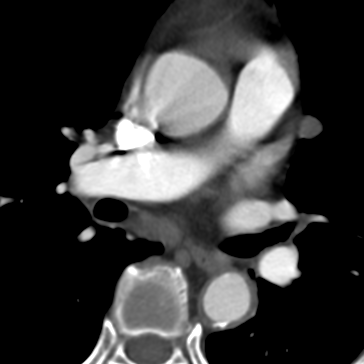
Axial CT angiography image of the chest.
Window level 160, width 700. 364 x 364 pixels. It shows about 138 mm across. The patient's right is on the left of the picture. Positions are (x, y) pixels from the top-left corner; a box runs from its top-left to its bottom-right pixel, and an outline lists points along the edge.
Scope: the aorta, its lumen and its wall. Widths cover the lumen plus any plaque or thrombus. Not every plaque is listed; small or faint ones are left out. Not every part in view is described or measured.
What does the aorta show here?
Ascending aorta: outline (172, 51) (184, 51) (203, 60) (226, 85) (226, 99) (217, 119) (189, 135) (167, 131) (153, 119) (144, 103) (144, 83) (148, 70) (162, 54)
- finding: single lumen, without aneurysm or stenosis
- size: measuring 32 by 30 mm
Descending thoracic aorta: outline (224, 270) (244, 272) (253, 281) (256, 286) (256, 312) (233, 328) (213, 329) (202, 318) (199, 295) (206, 281)
- finding: no aneurysm, dissection or stenosis
- size: about 23 mm across
- contrast-filled lumen: outline (231, 272) (237, 272) (246, 281) (251, 295) (249, 310) (238, 321) (213, 322) (204, 311) (202, 297) (215, 277) (222, 281) (233, 281), about 340 HU
- non-calcified wall material: outline (248, 278) (256, 286) (256, 312) (248, 318) (246, 314) (252, 299), along the left wall, about 60 HU
- wall calcification: (223, 324), on the posterior side